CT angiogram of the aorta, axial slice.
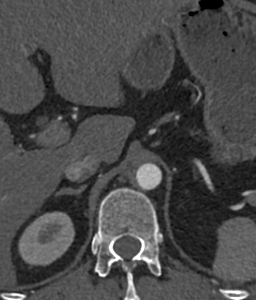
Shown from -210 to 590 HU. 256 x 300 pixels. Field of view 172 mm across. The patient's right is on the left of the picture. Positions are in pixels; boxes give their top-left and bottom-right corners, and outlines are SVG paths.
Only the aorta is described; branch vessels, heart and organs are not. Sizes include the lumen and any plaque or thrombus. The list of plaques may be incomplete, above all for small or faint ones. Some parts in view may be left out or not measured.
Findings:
Aorta x1=127 y1=155 x2=160 y2=188: single lumen, without aneurysm or stenosis, 25 x 21 mm. Contrast-filled lumen: (x=148, y=176), along the left posterior wall, near 340 HU. Non-calcified plaque or thrombus: outline M137 155H145L155 163H145L138 168L135 177L138 186L130 181L127 173L129 161Z, along the right anterior wall, near 60 HU.
IMPRESSION
No aneurysm, dissection or stenosis here. Atherosclerosis, with non-calcified plaque or thrombus.